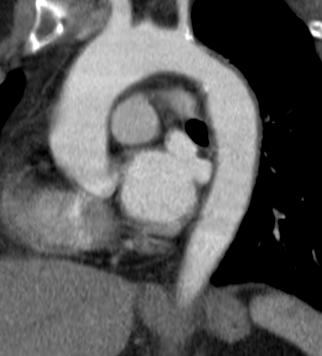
Oblique sagittal (candy-cane) CT angiography reformat of the thoracic aorta.
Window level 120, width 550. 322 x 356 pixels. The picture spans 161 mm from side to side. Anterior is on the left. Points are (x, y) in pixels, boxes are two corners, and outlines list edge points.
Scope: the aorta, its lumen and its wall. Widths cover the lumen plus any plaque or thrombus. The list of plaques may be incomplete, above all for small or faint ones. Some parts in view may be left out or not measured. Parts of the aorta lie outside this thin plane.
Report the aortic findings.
Aorta from the ascending part to the descending thoracic part outline (117, 26) (191, 34) (195, 46) (245, 79) (255, 109) (260, 140) (250, 202) (186, 300) (180, 284) (190, 242) (220, 165) (217, 132) (207, 113) (210, 97) (198, 81) (176, 70) (154, 70) (117, 94) (105, 123) (110, 175) (73, 175) (51, 147) (70, 71) (104, 29): no aneurysm, dissection or stenosis, greatest width here about 29 mm. Wall calcification: (187, 37).